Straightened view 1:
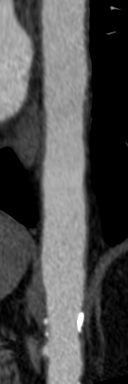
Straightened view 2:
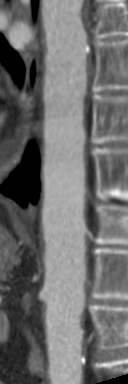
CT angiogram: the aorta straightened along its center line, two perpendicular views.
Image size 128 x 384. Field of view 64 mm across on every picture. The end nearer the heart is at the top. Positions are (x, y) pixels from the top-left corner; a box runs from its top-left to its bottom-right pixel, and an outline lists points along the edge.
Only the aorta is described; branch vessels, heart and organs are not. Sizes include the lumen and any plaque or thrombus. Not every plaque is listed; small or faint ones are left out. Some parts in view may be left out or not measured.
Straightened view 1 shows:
Aorta from the descending thoracic part to the abdominal part: (37, 0)-(91, 383)
- finding: not aneurysmal, dissected or narrowed
- size: greatest width here about 23 mm
- non-calcified wall material: (42, 76); (85, 186); outline (84, 9) (87, 9) (90, 18) (86, 35) (82, 31) (84, 29) (82, 22)
- wall calcification: (80, 319)
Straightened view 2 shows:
Aorta from the descending thoracic part to the abdominal part: (37, 0)-(90, 383)
- finding: not aneurysmal, dissected or narrowed
- size: greatest width here about 24 mm
- non-calcified wall material: (42, 70); (85, 14)
- wall calcification: (83, 360); (87, 49)
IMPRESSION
No aneurysm, dissection or stenosis here. Atherosclerosis, with calcified plaque and non-calcified plaque or thrombus.